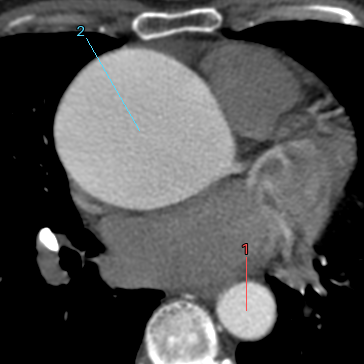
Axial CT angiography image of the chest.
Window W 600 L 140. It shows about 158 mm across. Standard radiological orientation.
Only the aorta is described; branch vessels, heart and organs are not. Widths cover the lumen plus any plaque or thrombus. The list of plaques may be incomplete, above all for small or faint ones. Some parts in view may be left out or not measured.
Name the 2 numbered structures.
1. Patent lumen of the descending aorta.
2. Patent lumen of the proximal ascending aorta.
Aneurysm of the proximal ascending aorta.